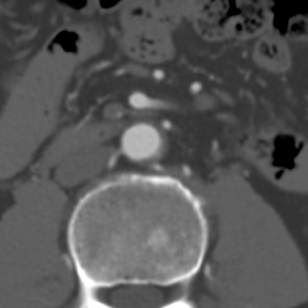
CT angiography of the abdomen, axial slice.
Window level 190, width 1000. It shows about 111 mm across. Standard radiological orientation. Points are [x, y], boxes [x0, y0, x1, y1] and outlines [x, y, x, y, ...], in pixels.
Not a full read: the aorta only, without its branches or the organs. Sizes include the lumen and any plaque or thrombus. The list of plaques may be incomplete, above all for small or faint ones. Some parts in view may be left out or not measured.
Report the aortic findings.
Abdominal aorta [121, 122, 167, 164]: no aneurysm, dissection or stenosis, 17 x 16 mm. Contrast-filled lumen: outline [140, 122, 150, 124, 159, 133, 161, 147, 157, 156, 133, 160, 121, 150, 121, 138, 131, 126], about 400 HU.